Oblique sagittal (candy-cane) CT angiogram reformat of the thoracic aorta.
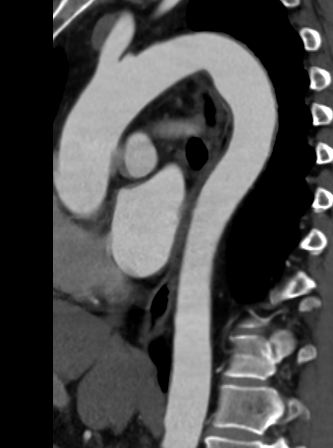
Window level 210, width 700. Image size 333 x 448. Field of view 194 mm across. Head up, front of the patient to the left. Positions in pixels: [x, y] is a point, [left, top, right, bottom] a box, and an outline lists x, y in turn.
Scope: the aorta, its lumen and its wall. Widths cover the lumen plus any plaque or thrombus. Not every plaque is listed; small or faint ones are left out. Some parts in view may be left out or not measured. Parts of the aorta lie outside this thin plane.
Findings:
Aorta from the ascending part to the diaphragm outline [196, 33, 228, 38, 255, 59, 270, 86, 275, 121, 261, 169, 225, 221, 212, 254, 209, 391, 199, 436, 195, 447, 163, 447, 187, 237, 202, 188, 228, 151, 234, 114, 209, 71, 195, 70, 156, 94, 125, 125, 105, 193, 58, 193, 53, 171, 68, 115, 99, 67]: no aneurysm, dissection or stenosis, greatest width here about 33 mm.
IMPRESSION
No aneurysm, dissection or stenosis here.